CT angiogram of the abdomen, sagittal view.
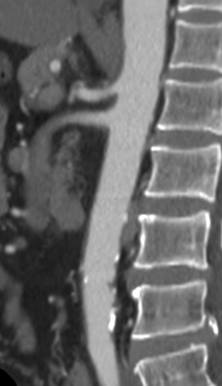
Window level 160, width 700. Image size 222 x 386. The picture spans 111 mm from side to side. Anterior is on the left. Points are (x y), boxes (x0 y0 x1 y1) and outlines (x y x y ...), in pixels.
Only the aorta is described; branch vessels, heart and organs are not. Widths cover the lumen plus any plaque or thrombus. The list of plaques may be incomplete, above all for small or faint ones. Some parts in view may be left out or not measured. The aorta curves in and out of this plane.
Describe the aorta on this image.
Aorta from the descending thoracic part to the abdominal part outline (124 0 167 0 163 59 151 121 118 240 120 249 112 279 116 284 108 286 114 293 111 301 115 308 115 322 110 335 114 348 109 352 90 352 82 266 108 151 111 131 107 115 118 97 113 86 124 66): not aneurysmal, dissected or narrowed, up to about 20 mm wide on this picture. Calcified plaque: (86 280); (111 323); (116 257).